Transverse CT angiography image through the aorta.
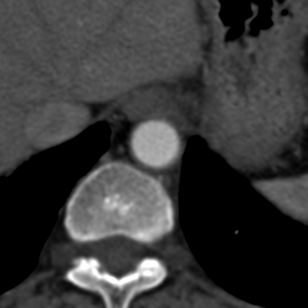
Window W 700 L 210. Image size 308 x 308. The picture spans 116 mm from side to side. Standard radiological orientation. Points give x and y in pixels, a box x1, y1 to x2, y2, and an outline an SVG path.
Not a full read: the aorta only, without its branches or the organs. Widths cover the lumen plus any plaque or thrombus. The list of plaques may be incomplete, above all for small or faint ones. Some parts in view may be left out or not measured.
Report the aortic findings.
Aorta: outline M150 120H164L178 138L177 154L165 166L144 164L131 147L135 129Z
- finding: single lumen, without aneurysm or stenosis
- size: measuring 18 by 18 mm
- lumen: near 310 HU